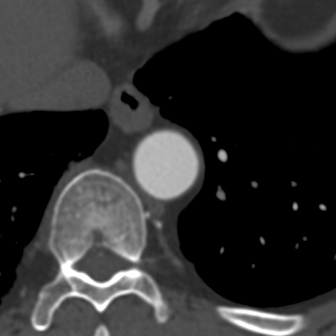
Axial CT angiogram image of the chest.
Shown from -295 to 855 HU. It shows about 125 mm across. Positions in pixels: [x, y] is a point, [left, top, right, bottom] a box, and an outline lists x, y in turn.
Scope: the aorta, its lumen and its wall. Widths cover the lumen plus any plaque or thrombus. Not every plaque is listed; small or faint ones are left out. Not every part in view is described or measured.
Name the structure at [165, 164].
Patent lumen of the descending aorta.
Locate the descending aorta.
[133, 131, 197, 198].
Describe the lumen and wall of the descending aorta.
Patent lumen: about 530 HU.
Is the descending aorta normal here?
Single lumen, without aneurysm or stenosis.
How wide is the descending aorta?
Diameter about 25 mm.